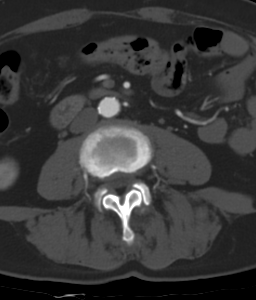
Axial CT angiogram image of the abdomen.
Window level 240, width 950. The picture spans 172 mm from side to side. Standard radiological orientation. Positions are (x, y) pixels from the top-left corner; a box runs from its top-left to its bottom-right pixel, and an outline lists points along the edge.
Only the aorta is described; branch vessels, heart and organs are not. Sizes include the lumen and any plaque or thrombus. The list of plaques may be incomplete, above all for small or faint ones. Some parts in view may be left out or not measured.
FINDINGS
Abdominal aorta outline (105, 96) (113, 96) (119, 104) (118, 111) (111, 116) (104, 116) (98, 112) (98, 106): no aneurysm, dissection or stenosis, 15 x 14 mm. Contrast-filled lumen: near 440 HU.
Impression:
No aneurysm, dissection or stenosis here.